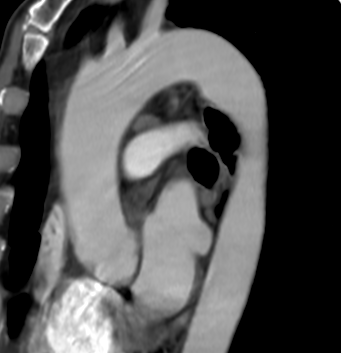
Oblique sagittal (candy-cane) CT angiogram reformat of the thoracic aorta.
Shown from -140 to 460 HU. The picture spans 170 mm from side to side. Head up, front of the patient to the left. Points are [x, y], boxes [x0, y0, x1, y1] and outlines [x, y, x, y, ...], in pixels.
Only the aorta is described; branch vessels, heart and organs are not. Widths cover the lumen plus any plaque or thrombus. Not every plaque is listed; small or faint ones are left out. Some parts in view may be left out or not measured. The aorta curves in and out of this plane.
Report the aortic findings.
Aorta from the ascending part to the descending thoracic part outline [154, 25, 160, 35, 198, 30, 220, 38, 247, 63, 262, 93, 261, 231, 223, 352, 184, 350, 248, 138, 239, 120, 206, 97, 196, 79, 155, 89, 118, 139, 115, 191, 133, 244, 76, 244, 69, 226, 61, 143, 73, 86, 86, 63, 99, 63, 110, 48, 127, 50]: single lumen, without aneurysm or stenosis, up to about 33 mm wide on this picture.